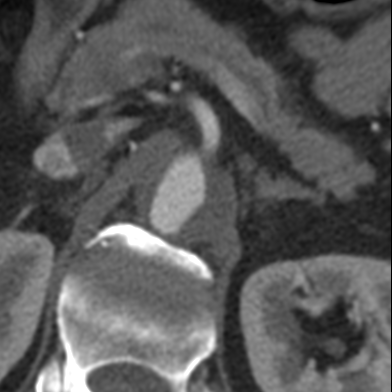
Transverse CT angiogram image through the aorta.
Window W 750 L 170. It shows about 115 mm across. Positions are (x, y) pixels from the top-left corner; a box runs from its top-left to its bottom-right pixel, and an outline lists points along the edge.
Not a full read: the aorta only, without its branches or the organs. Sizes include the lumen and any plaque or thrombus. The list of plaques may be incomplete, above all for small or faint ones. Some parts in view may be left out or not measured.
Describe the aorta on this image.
Aorta (136, 155)-(236, 243): non-enhancing thickening of the wall that narrows the lumen, diameter about 28 mm. Contrast-filled lumen: outline (186, 156) (199, 162) (199, 170) (204, 174) (204, 197) (174, 232) (162, 232) (152, 222) (152, 204) (173, 162), 40% of the cross-section. Wall thickening: outline (164, 155) (177, 155) (178, 159) (172, 162) (156, 190) (149, 218) (143, 218) (136, 211) (136, 186) (145, 170), along the right wall; outline (198, 155) (227, 172) (236, 211) (219, 232) (197, 243) (178, 243) (169, 239) (168, 233) (174, 233) (205, 197) (205, 174) (200, 170), on the left side.